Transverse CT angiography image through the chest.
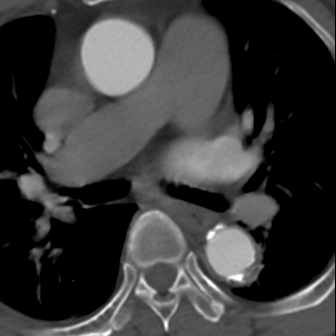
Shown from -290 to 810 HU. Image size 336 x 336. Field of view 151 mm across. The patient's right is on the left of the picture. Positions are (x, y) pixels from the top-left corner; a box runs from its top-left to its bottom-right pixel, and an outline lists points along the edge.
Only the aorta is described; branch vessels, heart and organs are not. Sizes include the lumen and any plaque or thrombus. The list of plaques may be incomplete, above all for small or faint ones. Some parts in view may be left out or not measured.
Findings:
Ascending aorta (82, 19)-(153, 93): single lumen, without aneurysm or stenosis, 34 x 32 mm.
Descending aorta (207, 224)-(258, 282): not aneurysmal, dissected or narrowed, short axis about 21 mm (oblique cut). Patent lumen: outline (228, 228) (236, 228) (247, 236) (252, 244) (253, 259) (247, 264) (247, 269) (223, 276) (209, 262) (207, 245) (220, 231). Wall calcification: (211, 234), along the right anterior wall; (239, 277), along the posterior wall.
Impression:
No aneurysm, dissection or stenosis here. Aortic wall calcification.